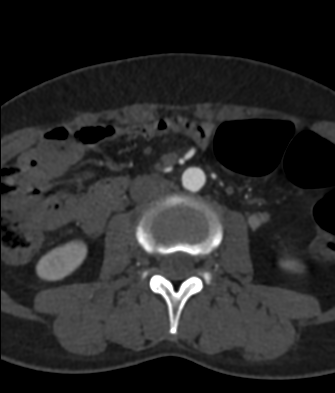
CT angiogram of the abdomen, axial slice.
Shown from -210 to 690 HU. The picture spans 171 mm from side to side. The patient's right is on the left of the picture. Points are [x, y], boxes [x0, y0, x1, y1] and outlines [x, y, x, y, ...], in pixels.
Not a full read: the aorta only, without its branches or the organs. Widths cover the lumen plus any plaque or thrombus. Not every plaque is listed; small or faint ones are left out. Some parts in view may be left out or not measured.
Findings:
Abdominal aorta [182, 168, 205, 190]: unremarkable, diameter about 12 mm. Lumen: about 430 HU.
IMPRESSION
Normal aorta here.